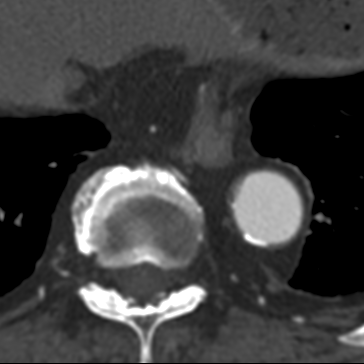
CT angiogram of the chest, axial slice.
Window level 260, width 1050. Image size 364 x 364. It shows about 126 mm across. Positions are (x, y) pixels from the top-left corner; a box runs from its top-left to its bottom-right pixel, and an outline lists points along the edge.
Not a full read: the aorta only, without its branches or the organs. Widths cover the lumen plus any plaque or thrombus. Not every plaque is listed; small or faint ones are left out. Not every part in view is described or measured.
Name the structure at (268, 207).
Patent lumen of the descending aorta.
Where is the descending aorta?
Outline (248, 174) (275, 174) (283, 178) (297, 196) (299, 221) (295, 229) (270, 247) (254, 245) (244, 237) (232, 207) (236, 186).
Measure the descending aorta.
Diameter about 24 mm.
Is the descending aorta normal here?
Not aneurysmal, dissected or narrowed.
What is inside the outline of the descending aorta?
Patent lumen: about 490 HU. Wall calcification: (248, 237), along the posterior wall.